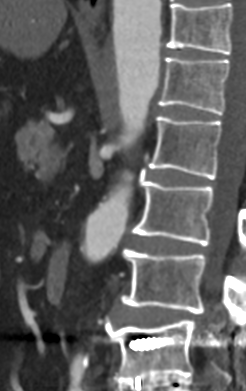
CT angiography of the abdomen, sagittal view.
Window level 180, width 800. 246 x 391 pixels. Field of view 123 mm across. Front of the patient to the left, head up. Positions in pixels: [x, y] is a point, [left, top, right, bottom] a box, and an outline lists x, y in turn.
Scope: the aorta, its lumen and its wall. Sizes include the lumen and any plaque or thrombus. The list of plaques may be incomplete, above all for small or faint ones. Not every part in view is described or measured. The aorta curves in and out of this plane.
Aorta:
Aorta from the descending thoracic part to the abdominal part outline [112, 0, 164, 2, 154, 91, 159, 94, 147, 109, 149, 126, 135, 140, 141, 142, 135, 144, 139, 154, 134, 159, 123, 159, 124, 155, 108, 149, 117, 146, 124, 134, 117, 123, 123, 116, 116, 104, 114, 21, 107, 14]: single lumen, without aneurysm or stenosis, up to about 24 mm wide on this picture. Non-calcified wall material: [129, 152]; [146, 123]; [153, 101].
Abdominal aorta outline [116, 170, 128, 170, 131, 175, 132, 181, 127, 182, 131, 189, 127, 201, 127, 210, 132, 215, 130, 223, 114, 253, 106, 260, 88, 260, 79, 249, 79, 231, 98, 203, 105, 201, 101, 200, 104, 194, 113, 193, 117, 186, 124, 185, 112, 181]: no aneurysm, dissection or stenosis, greatest width here about 20 mm. Lumen: outline [126, 172, 131, 175, 131, 179, 127, 182, 131, 189, 127, 201, 125, 229, 117, 244, 112, 245, 113, 249, 108, 254, 99, 260, 91, 260, 85, 254, 84, 249, 87, 220, 98, 207, 102, 207, 102, 203, 110, 197, 117, 186, 124, 185]. Non-calcified wall material: [82, 236]; [118, 178].
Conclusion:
No aneurysm, dissection or stenosis here. Non-calcified plaque or thrombus.